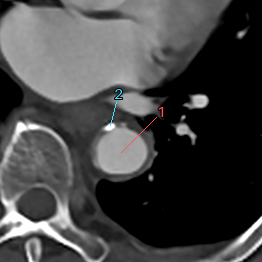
Transverse CT angiography image through the chest.
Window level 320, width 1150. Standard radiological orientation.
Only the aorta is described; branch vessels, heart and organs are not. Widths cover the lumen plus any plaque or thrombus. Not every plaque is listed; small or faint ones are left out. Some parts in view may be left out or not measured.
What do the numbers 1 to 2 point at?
1. Lumen of the descending aorta.
2. Wall calcification in the descending aorta.
No aneurysm, dissection or stenosis here. Calcified plaque.